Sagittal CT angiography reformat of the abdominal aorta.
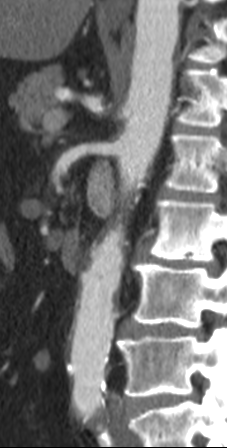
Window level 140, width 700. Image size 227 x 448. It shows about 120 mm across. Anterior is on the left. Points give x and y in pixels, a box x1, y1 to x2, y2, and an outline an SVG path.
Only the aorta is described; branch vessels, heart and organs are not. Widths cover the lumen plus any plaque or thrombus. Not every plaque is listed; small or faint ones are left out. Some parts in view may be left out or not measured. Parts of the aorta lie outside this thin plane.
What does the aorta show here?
Aorta from the descending thoracic part to the abdominal part x1=64 y1=0 x2=184 y2=421: single lumen, without aneurysm or stenosis, greatest width here about 23 mm. Contrast-filled lumen: (x=95, y=310); (x=153, y=59). Non-calcified wall material: outline M72 329L74 334L70 361L66 363L64 349L69 331Z; outline M87 252L91 253V267L80 274L79 271L82 269L79 264Z; outline M119 187L130 190V196L125 203L130 204L132 214L122 222L125 224L123 227L120 223L117 230H111L107 237L103 238L102 244L94 248V238L102 228L113 217L118 218L116 214L120 210L116 207V200Z. Calcified plaque: (x=69, y=368); (x=103, y=386).